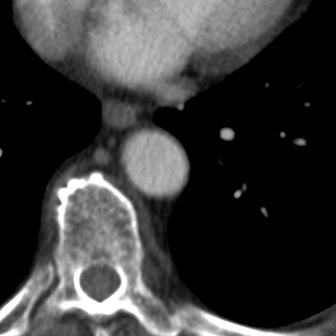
Axial CT angiogram image of the chest.
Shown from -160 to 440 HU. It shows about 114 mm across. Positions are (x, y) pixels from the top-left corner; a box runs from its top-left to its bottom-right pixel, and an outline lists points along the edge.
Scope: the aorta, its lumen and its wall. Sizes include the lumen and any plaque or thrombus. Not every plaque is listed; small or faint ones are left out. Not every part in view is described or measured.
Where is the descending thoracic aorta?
(119, 125)-(187, 196).
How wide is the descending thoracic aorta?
About 21 mm wide, cut at a slant.
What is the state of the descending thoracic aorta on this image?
Not aneurysmal, dissected or narrowed.
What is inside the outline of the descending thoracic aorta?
Contrast-filled lumen: outline (143, 132) (165, 135) (179, 149) (185, 174) (175, 190) (152, 194) (131, 179) (125, 152) (129, 142). Non-calcified wall material: outline (138, 125) (157, 125) (160, 131) (144, 130) (128, 139) (127, 134), on the anterior side.